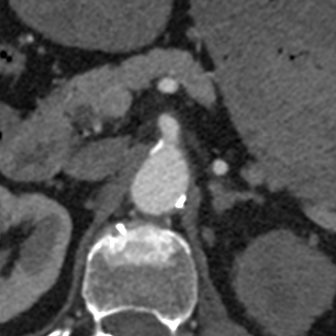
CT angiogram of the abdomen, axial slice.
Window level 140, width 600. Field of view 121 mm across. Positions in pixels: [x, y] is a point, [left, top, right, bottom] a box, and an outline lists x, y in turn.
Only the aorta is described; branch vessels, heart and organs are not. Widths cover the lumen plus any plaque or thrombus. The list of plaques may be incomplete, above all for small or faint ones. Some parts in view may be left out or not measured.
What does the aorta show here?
Abdominal aorta outline [159, 146, 172, 147, 186, 161, 189, 174, 186, 200, 176, 210, 147, 213, 131, 197, 131, 179, 147, 156]: single lumen, without aneurysm or stenosis, measuring 25 by 20 mm. Contrast-filled lumen: about 270 HU. Wall calcification: [180, 203], on the left posterior side.